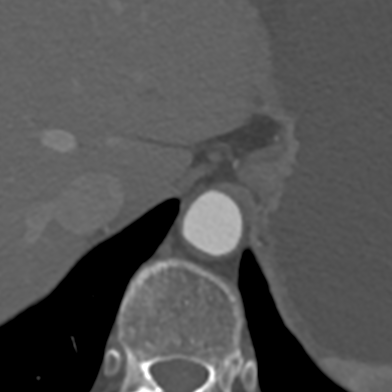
CT angiogram of the aorta, axial slice.
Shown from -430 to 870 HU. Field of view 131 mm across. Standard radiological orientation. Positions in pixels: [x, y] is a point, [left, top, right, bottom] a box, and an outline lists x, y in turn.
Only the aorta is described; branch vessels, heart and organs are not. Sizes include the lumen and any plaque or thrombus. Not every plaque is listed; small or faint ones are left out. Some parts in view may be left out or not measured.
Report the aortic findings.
Aorta [183, 192, 240, 253]: no aneurysm, dissection or stenosis, about 20 mm across. Lumen: near 470 HU.